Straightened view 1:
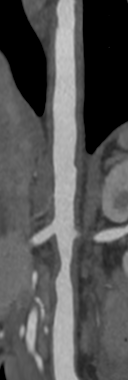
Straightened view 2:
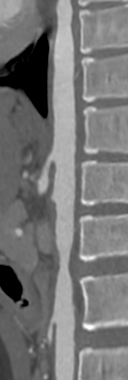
CT angiogram: the aorta straightened along its center line, two perpendicular views.
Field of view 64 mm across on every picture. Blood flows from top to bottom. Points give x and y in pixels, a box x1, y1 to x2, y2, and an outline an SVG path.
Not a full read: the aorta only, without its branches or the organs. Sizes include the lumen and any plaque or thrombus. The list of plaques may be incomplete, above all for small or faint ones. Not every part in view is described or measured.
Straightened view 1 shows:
Aorta from the descending thoracic part to the abdominal part x1=50 y1=0 x2=75 y2=240: no aneurysm, dissection or stenosis, greatest width here about 10 mm.
Abdominal aorta x1=51 y1=241 x2=77 y2=306: stenosis, greatest width here about 12 mm, about 3 cm long. Patent lumen: outline M59 241L72 242L69 262L71 305L57 304L56 280L62 264Z, about 370 HU. Non-calcified plaque or thrombus: outline M52 284L55 285L57 295L55 305L52 303Z; (x=58, y=262); outline M72 254L76 258V305L73 304L70 281Z.
Abdominal aorta x1=53 y1=306 x2=77 y2=379: not aneurysmal, dissected or narrowed, greatest width here about 10 mm.
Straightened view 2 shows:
Aorta from the descending thoracic part to the abdominal part x1=52 y1=0 x2=75 y2=242: no aneurysm, dissection or stenosis, up to about 11 mm wide on this picture.
Abdominal aorta x1=51 y1=238 x2=77 y2=309: narrowed lumen (stenosis), up to about 12 mm wide on this picture, about 4 cm long. Patent lumen: (x=64, y=291). Non-calcified plaque or thrombus: (x=56, y=258); (x=72, y=270).
Abdominal aorta x1=54 y1=304 x2=74 y2=379: not aneurysmal, dissected or narrowed, up to about 10 mm wide on this picture.
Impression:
Stenosis of the abdominal aorta.